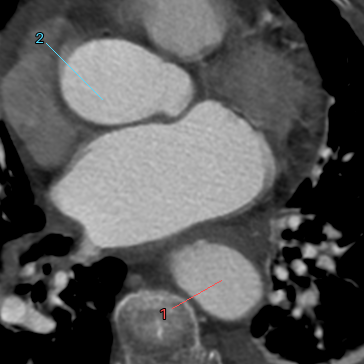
Transverse CT angiogram image through the chest.
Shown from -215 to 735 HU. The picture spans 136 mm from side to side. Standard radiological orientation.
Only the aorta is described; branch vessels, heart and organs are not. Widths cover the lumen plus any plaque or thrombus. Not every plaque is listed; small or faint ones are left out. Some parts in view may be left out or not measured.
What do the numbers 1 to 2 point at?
1. Contrast-filled lumen of the descending thoracic aorta.
2. Contrast-filled lumen of the proximal ascending aorta.
No dissection or stenosis here.